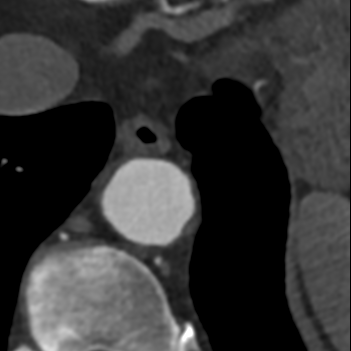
Transverse CT angiography image through the aorta.
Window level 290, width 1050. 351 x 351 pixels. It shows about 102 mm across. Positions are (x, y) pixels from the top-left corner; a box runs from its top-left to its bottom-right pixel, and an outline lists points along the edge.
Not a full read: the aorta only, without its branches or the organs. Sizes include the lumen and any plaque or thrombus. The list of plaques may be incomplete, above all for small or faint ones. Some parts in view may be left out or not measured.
Findings:
Aorta (100, 158)-(191, 242): no aneurysm, dissection or stenosis, 28 x 24 mm.
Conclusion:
No aneurysm, dissection or stenosis here.